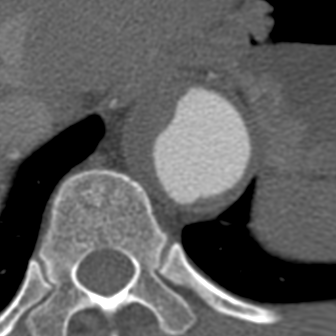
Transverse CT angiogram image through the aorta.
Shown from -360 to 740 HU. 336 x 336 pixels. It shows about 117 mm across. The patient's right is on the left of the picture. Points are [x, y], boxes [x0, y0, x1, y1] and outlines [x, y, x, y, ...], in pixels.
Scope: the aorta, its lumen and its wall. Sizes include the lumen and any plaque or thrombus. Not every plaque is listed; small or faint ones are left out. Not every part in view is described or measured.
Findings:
Aorta outline [171, 89, 203, 89, 219, 95, 240, 116, 248, 136, 248, 159, 240, 177, 229, 188, 199, 196, 192, 202, 177, 202, 149, 186, 138, 175, 128, 147, 136, 114, 153, 97]: aneurysmal dilatation, measuring 42 by 39 mm. Patent lumen: [217, 146]. Non-calcified plaque or thrombus: outline [171, 89, 186, 89, 187, 93, 177, 101, 171, 123, 164, 126, 154, 141, 154, 167, 164, 186, 160, 191, 138, 175, 130, 157, 134, 147, 128, 146, 128, 138, 140, 109, 153, 97], along the right wall.
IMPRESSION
Aneurysm of the aorta. Non-calcified plaque or thrombus.